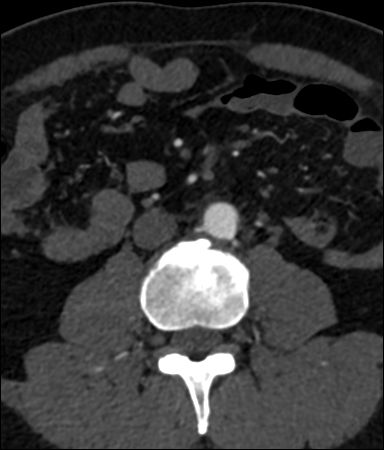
Axial CT angiography image of the abdomen.
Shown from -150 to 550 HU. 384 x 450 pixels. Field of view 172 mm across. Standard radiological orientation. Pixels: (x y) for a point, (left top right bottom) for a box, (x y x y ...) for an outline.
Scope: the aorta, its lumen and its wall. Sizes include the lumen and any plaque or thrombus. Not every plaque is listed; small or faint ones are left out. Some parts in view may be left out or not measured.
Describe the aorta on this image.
Abdominal aorta (204 204 236 237): no aneurysm, dissection or stenosis, 16 x 15 mm. Lumen: near 340 HU.